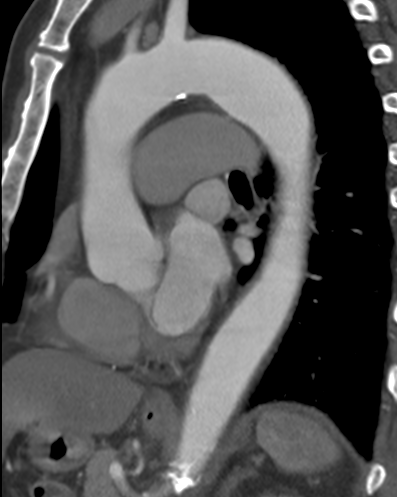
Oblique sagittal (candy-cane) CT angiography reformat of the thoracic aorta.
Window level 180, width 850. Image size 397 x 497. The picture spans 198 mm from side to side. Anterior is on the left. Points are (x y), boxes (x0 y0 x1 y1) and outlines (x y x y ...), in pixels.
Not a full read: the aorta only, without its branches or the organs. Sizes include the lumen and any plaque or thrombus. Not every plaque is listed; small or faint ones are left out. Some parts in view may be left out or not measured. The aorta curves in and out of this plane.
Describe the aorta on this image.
Aorta from the ascending part to the diaphragm (82 36 309 494): wider than usual in the descending part, greatest width here about 34 mm. Wall calcification: (179 487); (181 96).